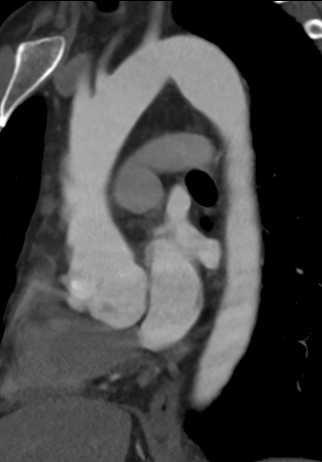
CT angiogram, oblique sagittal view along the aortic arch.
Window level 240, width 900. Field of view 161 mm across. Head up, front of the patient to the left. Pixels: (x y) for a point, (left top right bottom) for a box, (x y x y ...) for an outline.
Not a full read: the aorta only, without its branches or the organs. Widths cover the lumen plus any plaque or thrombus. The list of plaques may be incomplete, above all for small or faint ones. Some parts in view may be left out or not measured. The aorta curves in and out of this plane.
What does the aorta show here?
Aorta from the ascending part to the descending thoracic part outline (181 35 214 46 241 85 258 243 247 341 218 391 203 401 196 393 198 375 229 279 230 158 218 126 169 77 118 149 105 202 140 268 72 268 64 214 75 97 93 92 99 77 112 75 146 44): no dissection or stenosis seen; the true width is hard to judge on this cut, cut off-center by this plane.